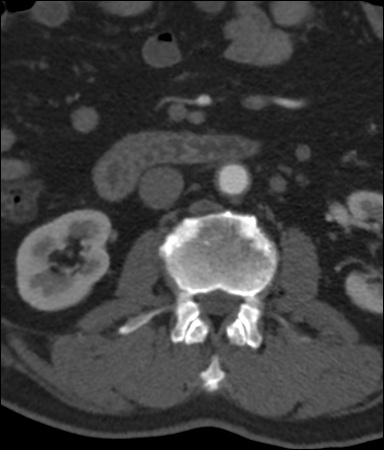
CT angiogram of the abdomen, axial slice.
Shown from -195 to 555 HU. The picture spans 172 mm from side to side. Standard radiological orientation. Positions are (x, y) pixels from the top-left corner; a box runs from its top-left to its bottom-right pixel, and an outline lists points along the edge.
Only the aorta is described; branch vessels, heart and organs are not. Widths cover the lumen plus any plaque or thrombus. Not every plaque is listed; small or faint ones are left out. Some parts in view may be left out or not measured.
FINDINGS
Abdominal aorta (215, 159)-(251, 195): single lumen, without aneurysm or stenosis, about 16 mm across. Lumen: outline (227, 165) (239, 165) (245, 170) (247, 184) (241, 192) (230, 194) (221, 190) (219, 173).
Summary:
No aneurysm, dissection or stenosis here.